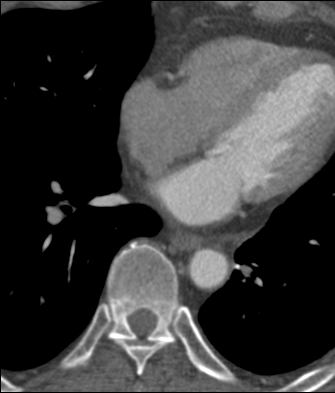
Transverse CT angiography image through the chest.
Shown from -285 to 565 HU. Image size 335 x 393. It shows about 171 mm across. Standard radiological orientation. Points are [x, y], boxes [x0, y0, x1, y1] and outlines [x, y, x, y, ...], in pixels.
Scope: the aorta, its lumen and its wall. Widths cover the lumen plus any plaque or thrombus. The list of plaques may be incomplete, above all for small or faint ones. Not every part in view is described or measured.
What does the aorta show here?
Descending aorta: outline [203, 249, 214, 250, 222, 254, 227, 262, 227, 273, 215, 286, 202, 287, 191, 278, 190, 262, 195, 253]
- finding: single lumen, without aneurysm or stenosis
- size: 20 x 19 mm